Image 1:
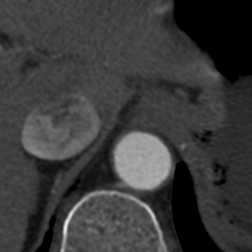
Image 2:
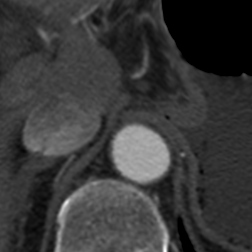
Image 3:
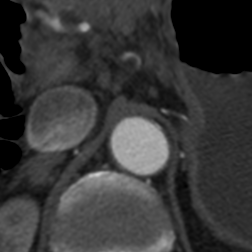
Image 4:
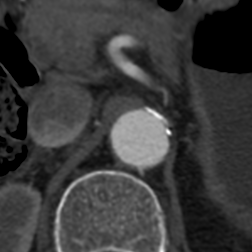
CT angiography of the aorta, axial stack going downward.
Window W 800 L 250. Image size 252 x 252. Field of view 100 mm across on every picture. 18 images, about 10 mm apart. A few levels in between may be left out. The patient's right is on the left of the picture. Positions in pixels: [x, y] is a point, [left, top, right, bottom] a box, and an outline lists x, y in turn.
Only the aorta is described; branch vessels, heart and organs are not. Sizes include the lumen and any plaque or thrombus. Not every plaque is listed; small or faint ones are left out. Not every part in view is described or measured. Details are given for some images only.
Image 2. Aorta [114, 126, 167, 179]: unremarkable, measuring 23 by 20 mm.
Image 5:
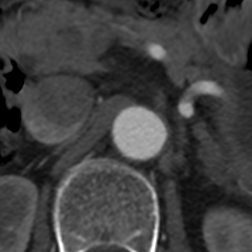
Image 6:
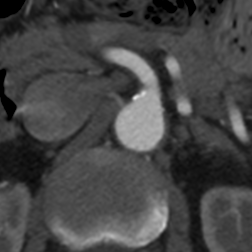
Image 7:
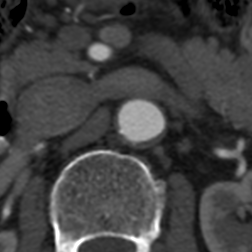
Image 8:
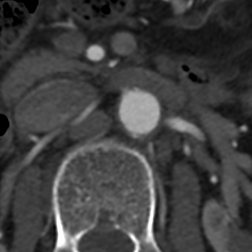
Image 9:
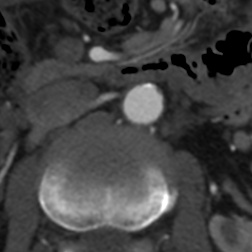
Image 7. Aorta [119, 101, 162, 140]: unremarkable, measuring 18 by 16 mm.
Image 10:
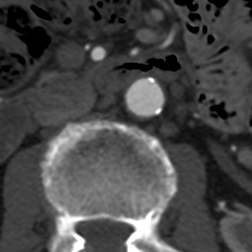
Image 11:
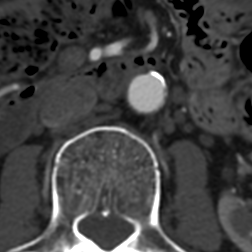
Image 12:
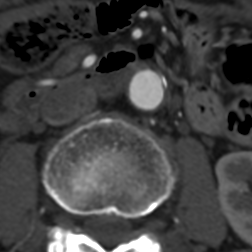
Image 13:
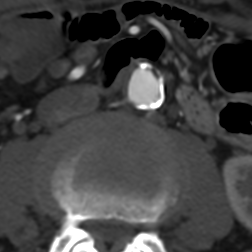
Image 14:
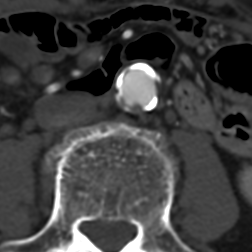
Image 12. Abdominal aorta [131, 72, 164, 108]: single lumen, without aneurysm or stenosis, diameter about 14 mm.
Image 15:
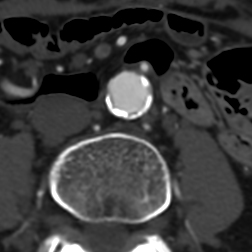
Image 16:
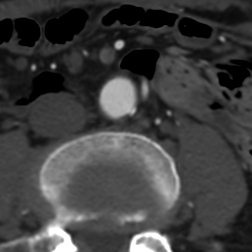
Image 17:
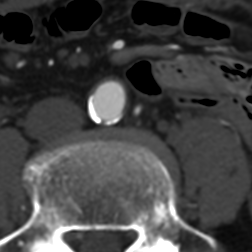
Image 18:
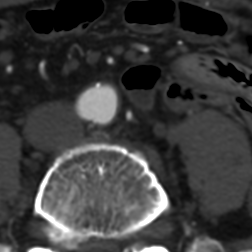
Image 18. Abdominal aorta [79, 87, 115, 122]: no aneurysm, dissection or stenosis, about 15 mm across.
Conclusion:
No aneurysm, dissection or stenosis on these images. Aortic wall calcification.